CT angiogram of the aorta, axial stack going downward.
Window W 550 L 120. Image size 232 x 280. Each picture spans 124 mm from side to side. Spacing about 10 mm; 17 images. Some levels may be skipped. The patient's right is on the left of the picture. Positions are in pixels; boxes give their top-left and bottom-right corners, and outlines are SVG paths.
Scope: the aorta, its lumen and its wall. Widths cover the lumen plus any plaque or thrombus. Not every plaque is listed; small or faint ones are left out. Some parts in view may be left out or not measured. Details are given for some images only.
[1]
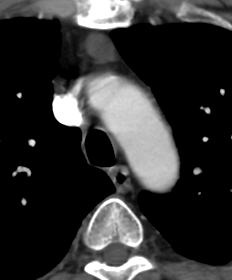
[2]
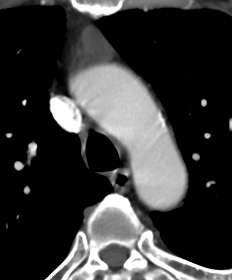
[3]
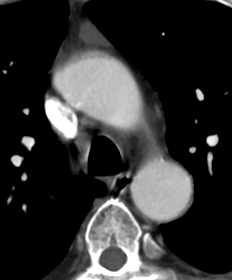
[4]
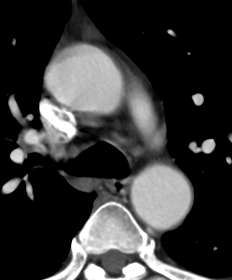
Image 1. Aortic arch outline M109 76H115L122 83L135 87L149 101L168 134L177 170L173 179L163 188L149 187L134 171L125 149L107 127L101 112L90 103L88 85L101 77Z: no aneurysm, dissection or stenosis, cut lengthwise, about 26 mm wide.
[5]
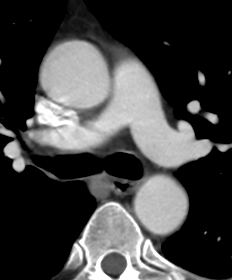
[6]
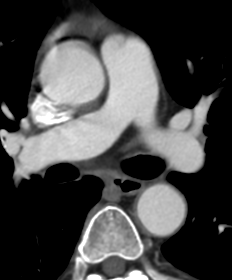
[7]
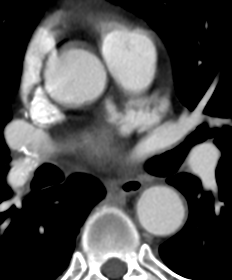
Image 6. Ascending aorta x1=41 y1=43 x2=103 y2=104: single lumen, without aneurysm or stenosis, diameter about 33 mm. Descending aorta x1=132 y1=185 x2=183 y2=235: not aneurysmal, dissected or narrowed, about 27 mm across. Non-calcified plaque or thrombus: (x=135, y=214), along the right posterior wall.
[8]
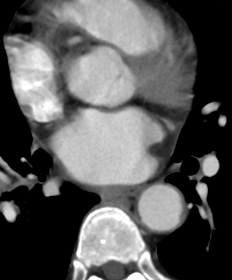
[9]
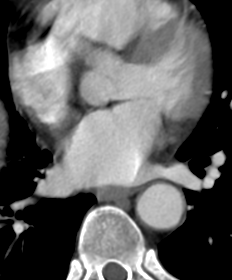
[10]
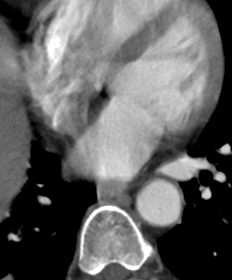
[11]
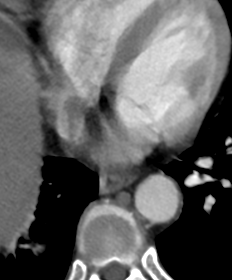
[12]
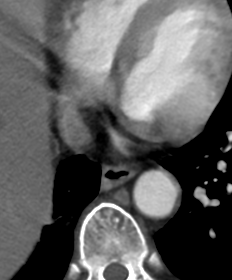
Image 8. Descending aorta x1=139 y1=185 x2=184 y2=230: not aneurysmal, dissected or narrowed, 26 x 24 mm. Non-calcified plaque or thrombus: (x=181, y=217), on the left posterior side; (x=182, y=201), on the left anterior side.
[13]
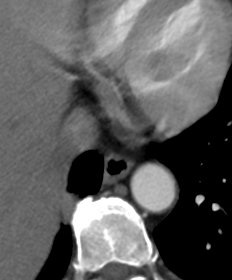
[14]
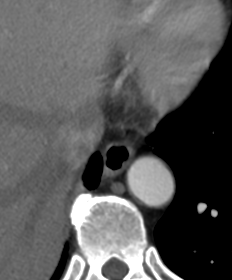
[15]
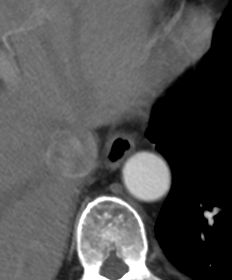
Image 14. Descending aorta x1=129 y1=159 x2=172 y2=204: not aneurysmal, dissected or narrowed, short axis about 21 mm (oblique cut).
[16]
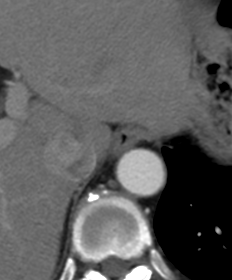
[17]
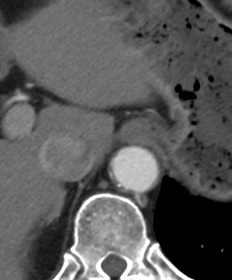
Image 17. Aorta x1=109 y1=148 x2=160 y2=192: single lumen, without aneurysm or stenosis, 28 x 24 mm. Non-calcified plaque or thrombus: (x=113, y=178), on the right posterior side; (x=158, y=177), on the left posterior side.
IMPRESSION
Mild dilatation of the descending aorta, seen from images 3 to 4. Borderline calibre of the ascending aorta, seen on image 5. No dissection or stenosis on these images. Atherosclerosis, with calcified plaque and non-calcified plaque or thrombus.